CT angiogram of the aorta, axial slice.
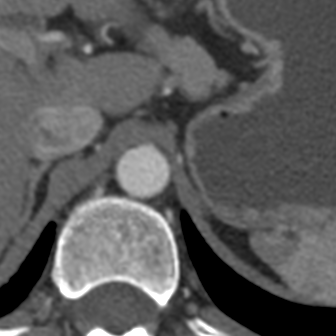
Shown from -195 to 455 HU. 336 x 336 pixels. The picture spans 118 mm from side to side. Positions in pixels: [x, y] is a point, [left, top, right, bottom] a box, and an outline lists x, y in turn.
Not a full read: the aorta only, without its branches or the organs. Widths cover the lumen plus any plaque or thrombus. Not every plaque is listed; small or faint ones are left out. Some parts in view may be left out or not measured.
Findings:
Aorta outline [142, 146, 151, 146, 164, 159, 168, 177, 151, 194, 131, 194, 121, 184, 118, 165, 128, 151]: normal, measuring 18 by 17 mm.
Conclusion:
Normal aorta here.